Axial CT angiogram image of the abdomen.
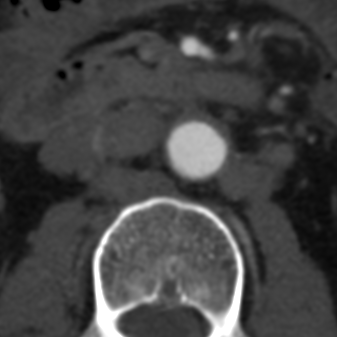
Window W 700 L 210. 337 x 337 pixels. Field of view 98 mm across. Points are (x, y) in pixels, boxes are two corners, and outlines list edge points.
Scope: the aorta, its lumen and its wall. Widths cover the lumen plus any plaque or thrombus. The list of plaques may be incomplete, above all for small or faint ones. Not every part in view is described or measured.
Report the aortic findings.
Abdominal aorta: (171, 122)-(225, 176)
- finding: not aneurysmal, dissected or narrowed
- size: diameter about 16 mm